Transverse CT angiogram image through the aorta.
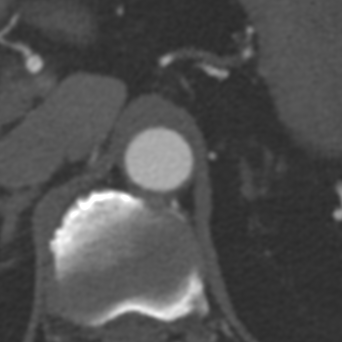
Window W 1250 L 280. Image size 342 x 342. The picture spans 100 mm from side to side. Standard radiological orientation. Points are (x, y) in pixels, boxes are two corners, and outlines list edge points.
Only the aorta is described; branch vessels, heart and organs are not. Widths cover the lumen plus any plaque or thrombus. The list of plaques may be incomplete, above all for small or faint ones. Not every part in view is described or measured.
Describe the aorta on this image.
Aorta outline (145, 129) (175, 131) (190, 148) (190, 173) (175, 188) (143, 188) (126, 171) (129, 143): no aneurysm, dissection or stenosis, about 19 mm across. Lumen: near 480 HU.